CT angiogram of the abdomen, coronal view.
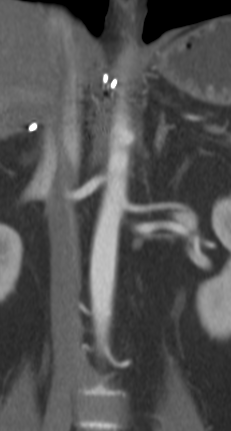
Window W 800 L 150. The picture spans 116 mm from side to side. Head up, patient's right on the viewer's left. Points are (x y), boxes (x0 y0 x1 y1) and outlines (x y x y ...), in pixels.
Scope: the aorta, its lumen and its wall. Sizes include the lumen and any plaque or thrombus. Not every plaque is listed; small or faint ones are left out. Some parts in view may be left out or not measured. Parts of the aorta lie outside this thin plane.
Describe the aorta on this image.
Abdominal aorta outline (118 114 123 115 125 125 133 137 125 148 127 153 124 172 125 201 116 232 115 261 108 307 110 312 106 323 98 325 93 311 92 258 97 227 108 189 108 182 100 181 99 176 108 175 113 141 112 130): normal, only partly in this plane.